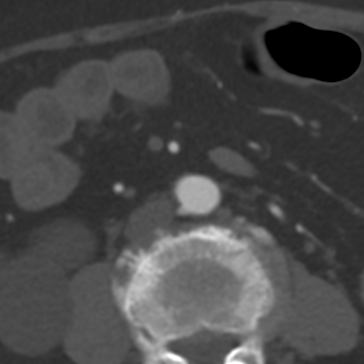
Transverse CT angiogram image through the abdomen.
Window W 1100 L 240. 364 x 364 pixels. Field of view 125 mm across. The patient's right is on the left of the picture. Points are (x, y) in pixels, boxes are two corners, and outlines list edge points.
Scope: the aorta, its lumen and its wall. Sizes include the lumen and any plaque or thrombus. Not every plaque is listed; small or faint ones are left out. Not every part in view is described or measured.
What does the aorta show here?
Abdominal aorta: (176, 175)-(218, 213)
- finding: not aneurysmal, dissected or narrowed
- size: about 13 mm wide, cut at a slant